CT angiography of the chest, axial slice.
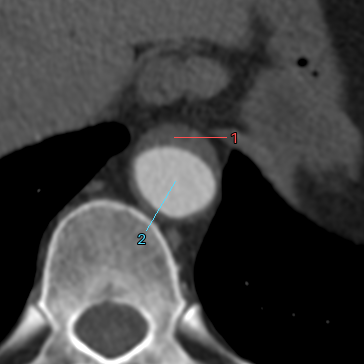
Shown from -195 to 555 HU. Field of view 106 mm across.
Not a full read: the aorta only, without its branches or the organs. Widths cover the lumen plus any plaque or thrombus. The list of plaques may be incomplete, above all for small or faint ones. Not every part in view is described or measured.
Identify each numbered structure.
1. Wall thickening in the descending thoracic aorta.
2. Patent lumen of the descending thoracic aorta.
Non-enhancing wall thickening of the descending thoracic aorta.